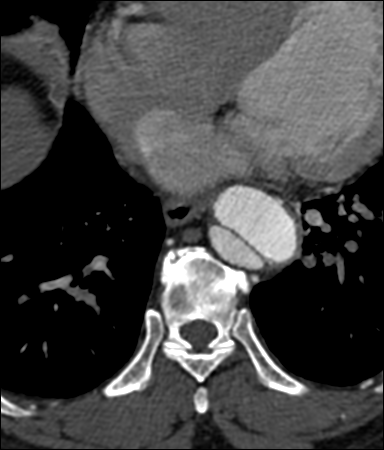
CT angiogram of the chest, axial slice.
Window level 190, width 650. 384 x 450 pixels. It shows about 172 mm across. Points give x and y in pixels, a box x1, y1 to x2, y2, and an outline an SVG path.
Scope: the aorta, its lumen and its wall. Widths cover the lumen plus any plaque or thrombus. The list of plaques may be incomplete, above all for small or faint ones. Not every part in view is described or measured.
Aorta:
Descending aorta x1=209 y1=192 x2=300 y2=269: dissection, short axis about 34 mm (oblique cut). True lumen: outline M220 223L226 224L237 237L241 236L245 243L264 259L262 267L248 269L237 266L225 260L215 250L210 240L209 229L212 225Z, along the right posterior wall. False lumen: (x=260, y=219), on the left anterior side, about 360 HU.
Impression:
Dissection of the descending aorta.